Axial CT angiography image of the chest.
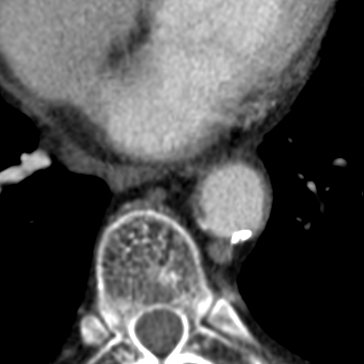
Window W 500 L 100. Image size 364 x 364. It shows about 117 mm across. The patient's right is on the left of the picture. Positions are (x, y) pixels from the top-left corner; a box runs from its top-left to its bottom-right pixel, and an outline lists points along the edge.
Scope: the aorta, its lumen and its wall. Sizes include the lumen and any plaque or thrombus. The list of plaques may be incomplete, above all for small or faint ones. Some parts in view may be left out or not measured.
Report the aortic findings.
Descending thoracic aorta (195, 164)-(269, 242): not aneurysmal, dissected or narrowed, 25 x 24 mm. Patent lumen: outline (231, 166) (248, 168) (259, 179) (263, 194) (261, 217) (256, 228) (241, 226) (220, 236) (204, 227) (207, 212) (203, 206) (203, 188) (213, 174). Wall calcification: (246, 234), on the posterior side.